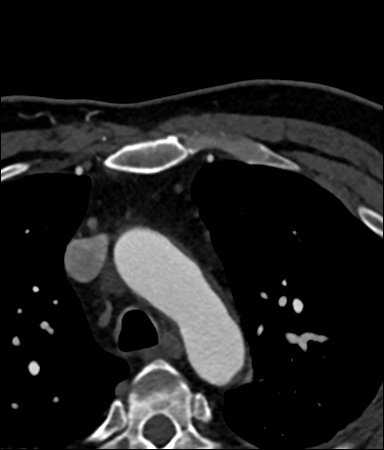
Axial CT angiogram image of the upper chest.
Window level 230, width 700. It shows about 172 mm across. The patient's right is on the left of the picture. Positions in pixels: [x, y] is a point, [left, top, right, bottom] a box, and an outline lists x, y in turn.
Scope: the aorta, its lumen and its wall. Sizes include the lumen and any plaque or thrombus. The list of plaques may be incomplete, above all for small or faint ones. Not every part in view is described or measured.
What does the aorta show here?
Aortic arch: outline [133, 227, 149, 228, 162, 234, 193, 260, 210, 288, 222, 301, 228, 315, 236, 323, 243, 340, 243, 365, 228, 383, 214, 384, 202, 378, 189, 362, 177, 324, 146, 299, 138, 296, 117, 272, 114, 245, 126, 230]
- finding: no aneurysm, dissection or stenosis
- size: cut lengthwise, about 28 mm wide